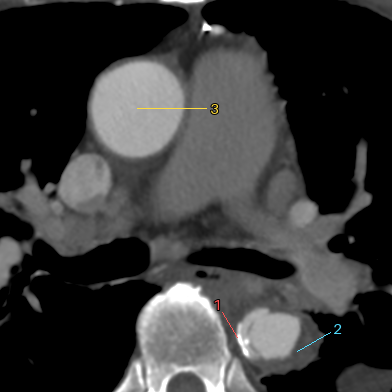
Axial CT angiogram image of the chest.
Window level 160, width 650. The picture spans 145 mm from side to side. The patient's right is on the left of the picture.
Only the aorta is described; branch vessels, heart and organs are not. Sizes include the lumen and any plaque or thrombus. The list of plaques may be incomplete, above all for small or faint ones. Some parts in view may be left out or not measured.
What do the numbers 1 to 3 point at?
1. Calcified plaque in the descending thoracic aorta.
2. Wall thickening in the descending thoracic aorta.
3. Patent lumen of the ascending aorta.
Non-enhancing wall thickening of the descending thoracic aorta. Aortic wall calcification.